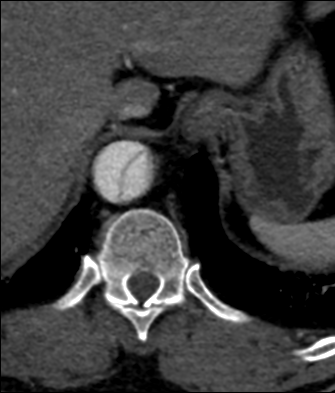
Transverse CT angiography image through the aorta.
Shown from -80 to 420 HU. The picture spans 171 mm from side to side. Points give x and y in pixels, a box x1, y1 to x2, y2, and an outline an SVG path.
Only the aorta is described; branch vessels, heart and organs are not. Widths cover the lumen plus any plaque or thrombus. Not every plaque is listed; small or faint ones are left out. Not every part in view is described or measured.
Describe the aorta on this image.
Aorta: x1=96 y1=140 x2=156 y2=199
- finding: dissection
- size: measuring 33 by 30 mm
- true lumen: outline M144 152L147 166L144 169L146 171L144 173L145 187L138 194L123 198L121 197L123 194L121 188L124 183L119 177H122L128 166Z, on the left posterior side
- false lumen: outline M121 141H131L139 144V147L122 167L117 182L116 198L110 199L102 194V190L96 183V165L100 161L99 157L110 144Z, on the right side, near 270 HU